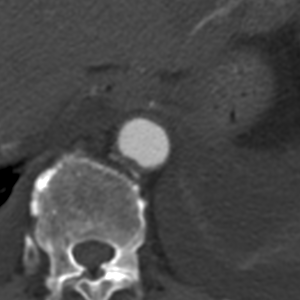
CT angiography of the aorta, axial slice.
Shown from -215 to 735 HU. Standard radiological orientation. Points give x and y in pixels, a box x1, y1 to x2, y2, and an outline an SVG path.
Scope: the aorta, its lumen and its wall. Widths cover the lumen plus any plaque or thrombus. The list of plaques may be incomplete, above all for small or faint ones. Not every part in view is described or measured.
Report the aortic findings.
Aorta: x1=117 y1=118 x2=169 y2=168
- finding: no aneurysm, dissection or stenosis
- patent lumen: about 440 HU